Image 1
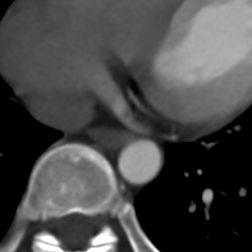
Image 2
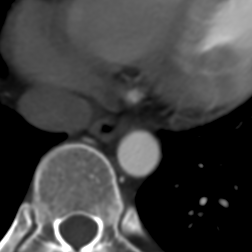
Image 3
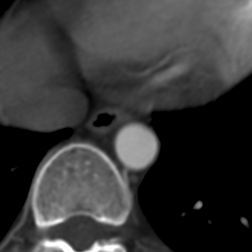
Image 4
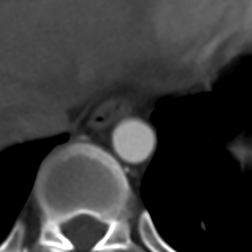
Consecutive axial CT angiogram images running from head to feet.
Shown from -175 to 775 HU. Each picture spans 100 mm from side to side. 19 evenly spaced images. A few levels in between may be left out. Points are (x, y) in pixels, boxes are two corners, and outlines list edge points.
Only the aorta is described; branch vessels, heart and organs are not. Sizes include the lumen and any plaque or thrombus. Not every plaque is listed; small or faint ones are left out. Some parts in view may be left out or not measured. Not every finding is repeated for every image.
Image 3. Aorta (116, 124)-(155, 167): normal, about 17 mm across.
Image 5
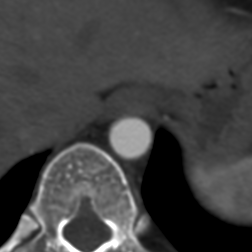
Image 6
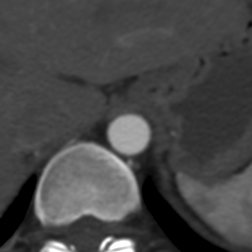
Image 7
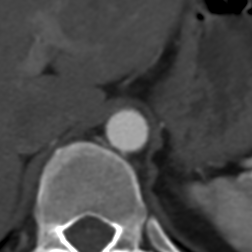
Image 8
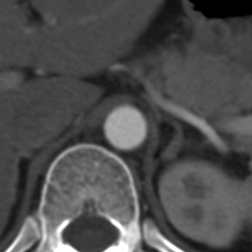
Image 8. Aorta (106, 106)-(145, 149): unremarkable, measuring 18 by 16 mm.
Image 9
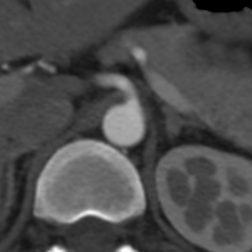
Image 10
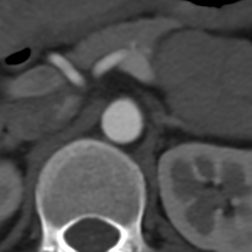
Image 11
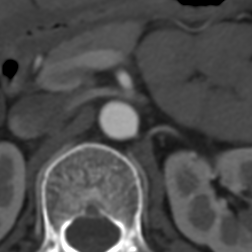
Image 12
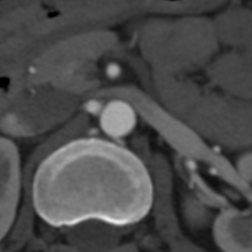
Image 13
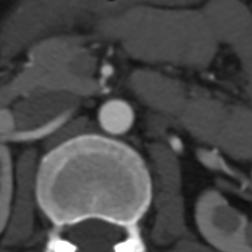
Image 10. Abdominal aorta (102, 101)-(142, 142): normal, measuring 17 by 16 mm.
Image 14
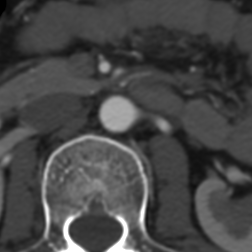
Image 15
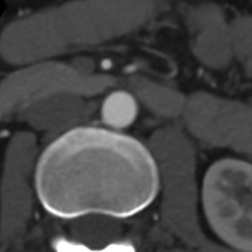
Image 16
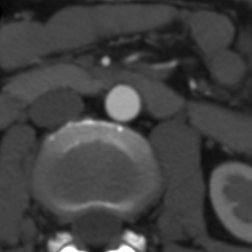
Image 14. Abdominal aorta (101, 96)-(137, 130): normal, about 14 mm across.
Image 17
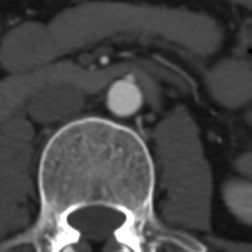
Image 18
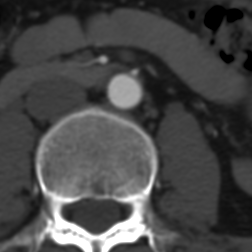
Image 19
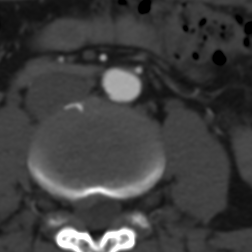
Image 18. Abdominal aorta (107, 74)-(140, 108): normal, about 14 mm across.
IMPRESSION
Normal aorta on these images.